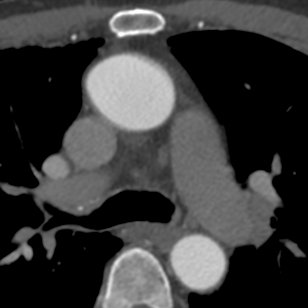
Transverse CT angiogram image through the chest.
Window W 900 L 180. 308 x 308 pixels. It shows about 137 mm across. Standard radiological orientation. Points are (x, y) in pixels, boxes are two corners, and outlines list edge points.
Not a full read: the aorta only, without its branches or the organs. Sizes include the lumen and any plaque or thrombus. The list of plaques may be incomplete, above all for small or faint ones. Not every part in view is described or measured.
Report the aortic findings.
Ascending aorta (87, 54)-(173, 130): borderline in width, below aneurysm size; no dissection or stenosis, about 36 mm across. Lumen: about 410 HU.
Descending thoracic aorta (170, 235)-(225, 289): not aneurysmal, dissected or narrowed, 26 x 23 mm.